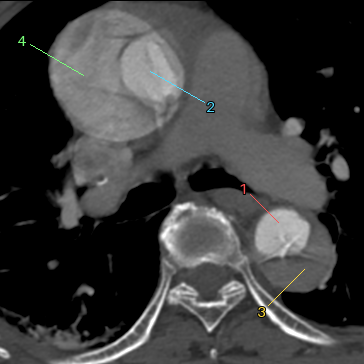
Transverse CT angiography image through the chest.
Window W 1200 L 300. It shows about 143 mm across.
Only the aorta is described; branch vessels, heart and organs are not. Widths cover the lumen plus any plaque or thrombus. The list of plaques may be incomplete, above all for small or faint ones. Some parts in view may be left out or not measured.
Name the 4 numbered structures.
1. True lumen of the descending thoracic aorta.
2. True lumen of the ascending aorta.
3. False lumen of the descending thoracic aorta.
4. False lumen of the ascending aorta.
Dissection of the ascending aorta and descending thoracic aorta. The ascending aorta is involved: Stanford type A.